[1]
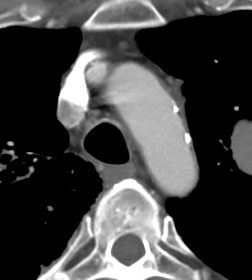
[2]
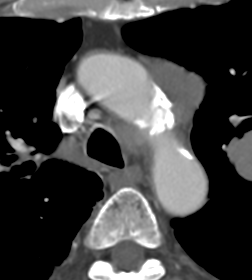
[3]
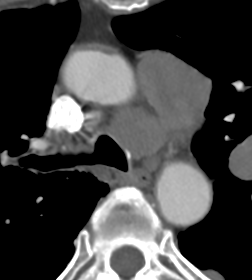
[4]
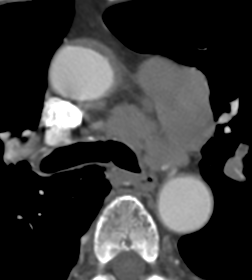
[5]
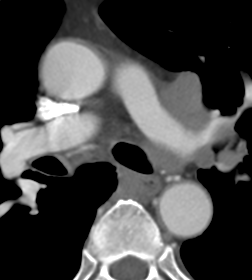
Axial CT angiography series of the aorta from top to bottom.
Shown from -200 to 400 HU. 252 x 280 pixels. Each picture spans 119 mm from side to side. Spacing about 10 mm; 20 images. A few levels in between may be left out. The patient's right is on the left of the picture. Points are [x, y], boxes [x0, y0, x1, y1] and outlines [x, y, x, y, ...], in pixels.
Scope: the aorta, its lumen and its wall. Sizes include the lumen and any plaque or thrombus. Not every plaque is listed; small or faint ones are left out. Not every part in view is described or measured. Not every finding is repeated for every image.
Image 1. Aortic arch outline [92, 65, 107, 70, 147, 70, 167, 86, 179, 106, 183, 122, 192, 138, 194, 180, 192, 187, 186, 193, 168, 192, 151, 173, 140, 144, 131, 133, 119, 109, 107, 99, 106, 86, 100, 82, 93, 82, 87, 77, 87, 70]: not aneurysmal, dissected or narrowed, seen along its length, about 25 mm in width. Calcified plaque: [175, 109]; [187, 138].
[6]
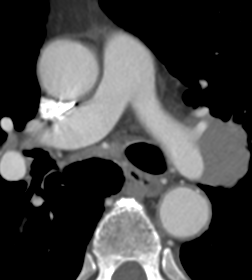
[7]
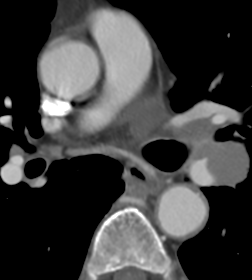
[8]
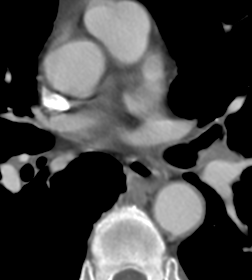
Image 8. Descending thoracic aorta [154, 183, 204, 234]: no aneurysm, dissection or stenosis, 25 x 24 mm.
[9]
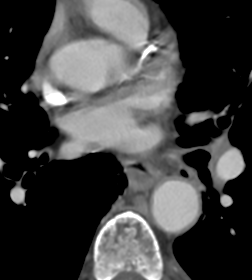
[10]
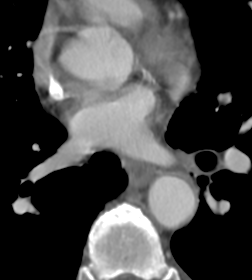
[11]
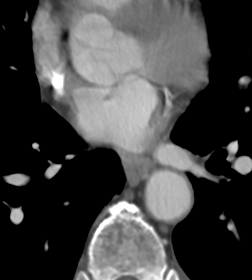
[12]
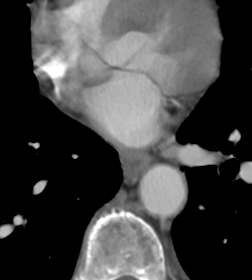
Image 9. Descending thoracic aorta [153, 180, 197, 231]: not aneurysmal, dissected or narrowed, 25 x 21 mm.
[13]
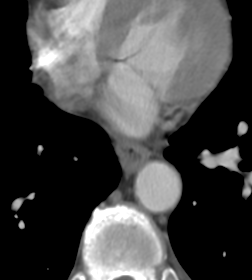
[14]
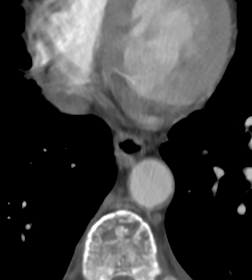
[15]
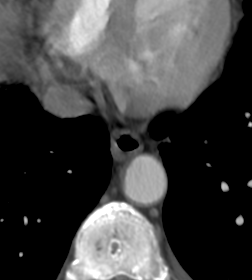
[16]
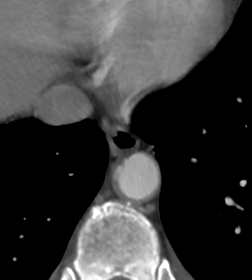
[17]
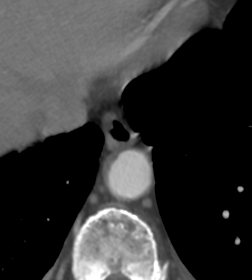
Image 13. Descending thoracic aorta [136, 163, 179, 210]: no aneurysm, dissection or stenosis, about 22 mm across.
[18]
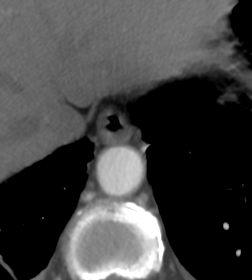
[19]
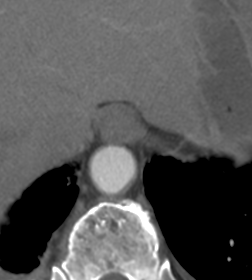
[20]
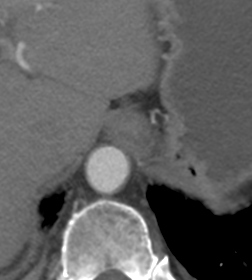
Image 20. Aorta [86, 147, 129, 192]: not aneurysmal, dissected or narrowed, about 21 mm across.
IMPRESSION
No aneurysm, dissection or stenosis on these images. Atherosclerosis, with calcified plaque and non-calcified plaque or thrombus.